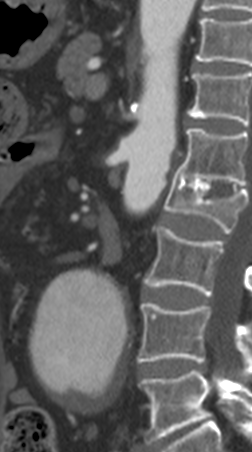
Sagittal CT angiogram reformat of the abdominal aorta.
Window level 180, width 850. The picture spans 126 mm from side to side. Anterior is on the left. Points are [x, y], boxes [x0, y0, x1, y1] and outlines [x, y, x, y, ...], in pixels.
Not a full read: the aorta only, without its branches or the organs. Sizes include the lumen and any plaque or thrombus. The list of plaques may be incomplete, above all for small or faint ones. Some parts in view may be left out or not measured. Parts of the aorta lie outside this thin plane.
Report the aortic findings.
Aorta from the descending thoracic part to the abdominal part outline [137, 0, 203, 0, 192, 9, 178, 41, 175, 134, 180, 153, 173, 162, 177, 164, 175, 172, 169, 188, 147, 215, 130, 218, 120, 200, 120, 190, 127, 170, 124, 136, 138, 123, 132, 115, 136, 110, 129, 107, 137, 106, 144, 92]: no aneurysm, dissection or stenosis, greatest width here about 26 mm. Non-calcified wall material: outline [127, 210, 137, 214, 147, 210, 148, 213, 140, 218, 130, 218, 126, 213]; outline [177, 145, 180, 147, 180, 153, 173, 162, 176, 164, 175, 172, 167, 180, 166, 174, 170, 168, 172, 152]. Calcified plaque: [133, 108].
Abdominal aorta [28, 269, 133, 410]: aneurysmal dilatation, up to about 50 mm wide on this picture. Contrast-filled lumen: [79, 331]. Non-calcified wall material: outline [127, 317, 131, 319, 133, 333, 129, 342, 130, 358, 125, 364, 122, 385, 112, 401, 101, 410, 70, 410, 52, 400, 39, 379, 60, 394, 70, 388, 94, 398, 103, 392, 111, 382, 126, 342]; [98, 271]; outline [117, 284, 124, 285, 128, 297, 126, 300, 123, 300].